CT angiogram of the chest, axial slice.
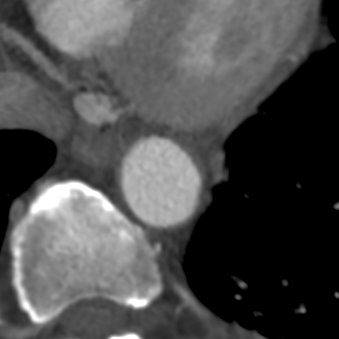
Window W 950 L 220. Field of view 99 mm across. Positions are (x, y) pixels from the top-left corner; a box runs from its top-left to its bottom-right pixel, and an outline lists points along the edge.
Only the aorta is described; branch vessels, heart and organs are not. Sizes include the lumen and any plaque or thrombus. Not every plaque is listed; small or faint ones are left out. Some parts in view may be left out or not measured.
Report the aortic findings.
Descending thoracic aorta: outline (142, 139) (168, 139) (196, 167) (196, 202) (182, 221) (151, 225) (126, 200) (121, 170) (126, 155)
- finding: single lumen, without aneurysm or stenosis
- size: about 22 mm wide, cut at a slant